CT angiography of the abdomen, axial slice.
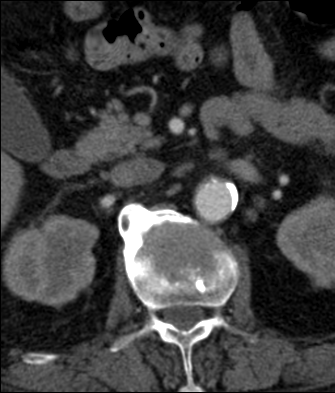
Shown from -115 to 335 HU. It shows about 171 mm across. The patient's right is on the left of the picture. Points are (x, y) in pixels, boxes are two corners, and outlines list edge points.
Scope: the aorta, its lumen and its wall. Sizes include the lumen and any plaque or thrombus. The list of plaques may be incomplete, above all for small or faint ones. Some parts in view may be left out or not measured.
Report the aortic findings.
Abdominal aorta (191, 176)-(237, 220): not aneurysmal, dissected or narrowed, 24 x 23 mm. Contrast-filled lumen: (213, 201), near 190 HU. Non-calcified wall material: outline (203, 178) (206, 183) (201, 185) (195, 201) (192, 203) (191, 194) (194, 187), on the right anterior side. Calcified plaque: (233, 191), on the left side.